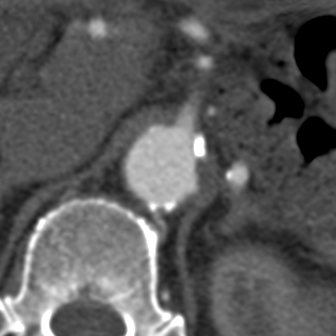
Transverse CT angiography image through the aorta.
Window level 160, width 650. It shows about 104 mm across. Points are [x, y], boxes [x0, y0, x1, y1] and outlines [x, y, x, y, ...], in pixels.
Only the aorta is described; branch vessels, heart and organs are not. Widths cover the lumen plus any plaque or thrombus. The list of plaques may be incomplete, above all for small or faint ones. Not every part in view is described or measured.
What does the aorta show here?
Aorta [126, 122, 205, 210]: mild dilatation, 28 x 23 mm. Contrast-filled lumen: outline [175, 124, 189, 129, 196, 188, 178, 201, 170, 195, 160, 202, 150, 197, 144, 200, 128, 184, 128, 155, 139, 137, 159, 133]. Calcified plaque: [169, 206], on the posterior side; [198, 149], along the left anterior wall.